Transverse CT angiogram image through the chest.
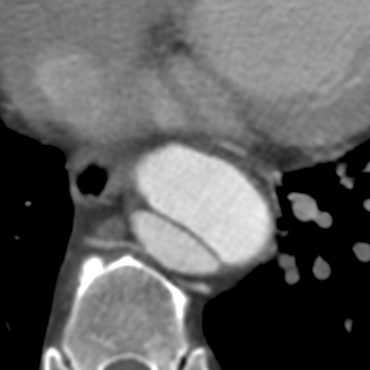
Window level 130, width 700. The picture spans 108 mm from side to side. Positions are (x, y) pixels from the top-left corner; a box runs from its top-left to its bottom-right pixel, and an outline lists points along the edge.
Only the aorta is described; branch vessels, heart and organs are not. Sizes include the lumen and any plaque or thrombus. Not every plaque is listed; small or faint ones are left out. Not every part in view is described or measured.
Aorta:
Descending aorta (129, 156)-(273, 273): dissected, with a true and a false lumen, about 34 mm wide, cut at a slant. True lumen: (165, 243), along the right posterior wall. False lumen: outline (197, 156) (217, 156) (231, 163) (252, 182) (269, 206) (273, 221) (269, 242) (248, 263) (231, 265) (192, 243) (182, 233) (183, 227) (178, 229) (155, 213) (138, 191) (138, 183) (146, 175), on the left anterior side, near 370 HU.
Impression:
Dissection of the descending aorta.